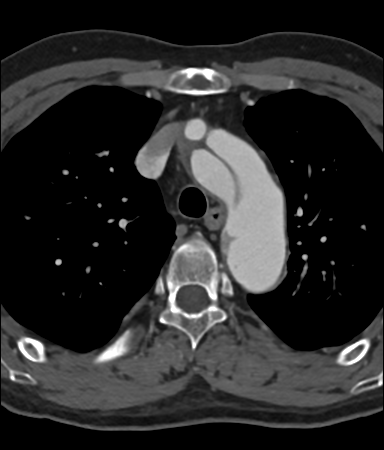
Axial CT angiography image of the upper chest.
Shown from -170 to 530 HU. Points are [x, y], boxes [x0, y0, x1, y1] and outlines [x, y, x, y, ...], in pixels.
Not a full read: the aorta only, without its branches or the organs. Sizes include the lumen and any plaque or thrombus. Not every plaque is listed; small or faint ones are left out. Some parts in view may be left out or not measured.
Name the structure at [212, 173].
Contrast-filled lumen of the aortic arch.
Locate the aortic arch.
Outline [192, 119, 202, 119, 208, 128, 224, 129, 245, 141, 263, 161, 282, 193, 285, 274, 269, 290, 258, 293, 246, 290, 221, 265, 224, 258, 221, 234, 228, 212, 224, 202, 216, 195, 204, 192, 192, 174, 191, 152, 182, 143, 185, 124].
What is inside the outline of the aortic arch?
Contrast-filled lumen: [212, 173]; [256, 243].
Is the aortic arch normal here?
Dissection.